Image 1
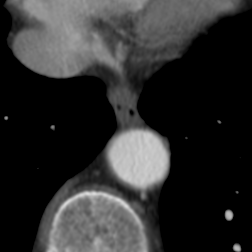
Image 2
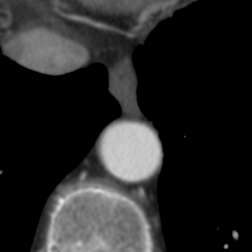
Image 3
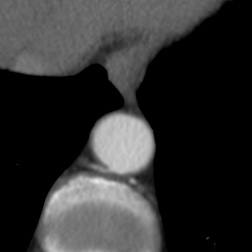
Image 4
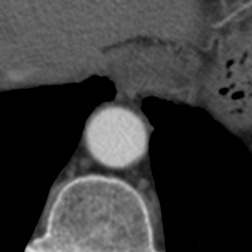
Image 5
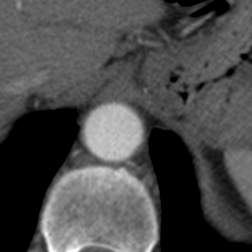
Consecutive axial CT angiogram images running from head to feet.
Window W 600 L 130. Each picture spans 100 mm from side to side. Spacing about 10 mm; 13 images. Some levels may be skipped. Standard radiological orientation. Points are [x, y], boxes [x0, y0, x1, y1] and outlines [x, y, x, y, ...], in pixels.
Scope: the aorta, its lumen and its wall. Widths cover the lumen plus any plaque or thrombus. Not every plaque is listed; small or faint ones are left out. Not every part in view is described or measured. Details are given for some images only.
Image 2. Descending thoracic aorta [102, 123, 160, 181]: single lumen, without aneurysm or stenosis, about 24 mm across.
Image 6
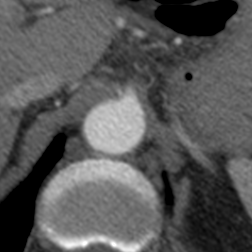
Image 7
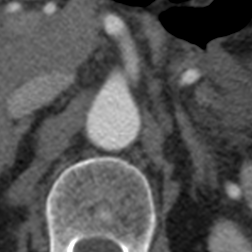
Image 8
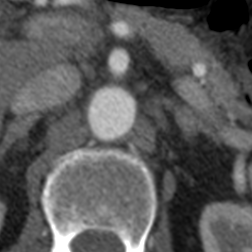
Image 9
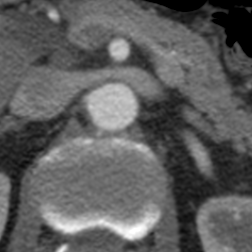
Image 7. Aorta [88, 89, 139, 149]: single lumen, without aneurysm or stenosis, measuring 24 by 21 mm.
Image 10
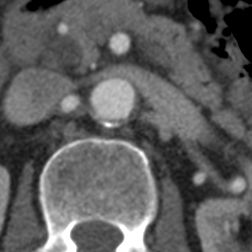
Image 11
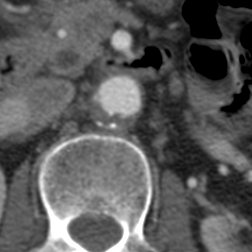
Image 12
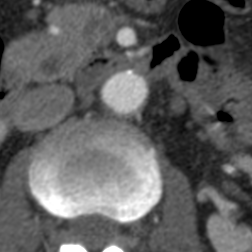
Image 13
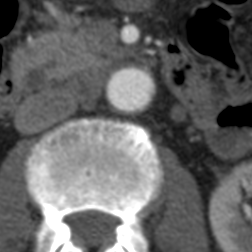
Image 10. Abdominal aorta [88, 75, 139, 127]: single lumen, without aneurysm or stenosis, 21 x 21 mm. Patent lumen: [114, 98]. Non-calcified plaque or thrombus: [134, 111], on the left side.
Summary:
No aneurysm, dissection or stenosis on these images. Atherosclerosis, with non-calcified plaque or thrombus.